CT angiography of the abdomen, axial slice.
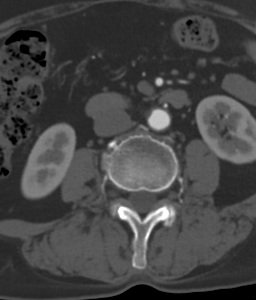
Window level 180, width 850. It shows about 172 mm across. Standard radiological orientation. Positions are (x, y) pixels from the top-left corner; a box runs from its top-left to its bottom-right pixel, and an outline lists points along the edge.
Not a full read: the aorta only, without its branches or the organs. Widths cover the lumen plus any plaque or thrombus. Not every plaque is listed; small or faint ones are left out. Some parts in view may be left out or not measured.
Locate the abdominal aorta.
(148, 109)-(169, 129).
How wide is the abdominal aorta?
Diameter about 14 mm.
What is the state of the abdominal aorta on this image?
Single lumen, without aneurysm or stenosis.
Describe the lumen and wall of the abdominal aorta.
Lumen: near 400 HU.